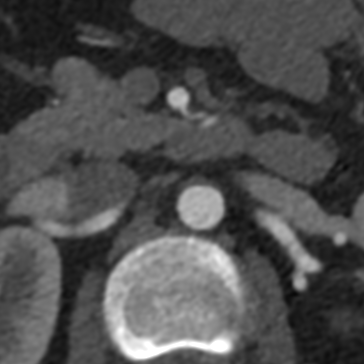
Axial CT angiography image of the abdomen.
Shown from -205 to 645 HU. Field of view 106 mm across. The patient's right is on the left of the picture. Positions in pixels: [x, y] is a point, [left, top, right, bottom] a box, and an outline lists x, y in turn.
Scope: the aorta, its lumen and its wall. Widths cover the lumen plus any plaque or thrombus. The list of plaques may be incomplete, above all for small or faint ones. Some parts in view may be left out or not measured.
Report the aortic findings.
Abdominal aorta: [180, 186, 222, 229]
- finding: normal
- size: 13 x 12 mm